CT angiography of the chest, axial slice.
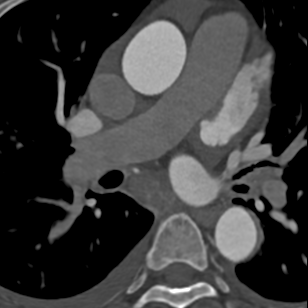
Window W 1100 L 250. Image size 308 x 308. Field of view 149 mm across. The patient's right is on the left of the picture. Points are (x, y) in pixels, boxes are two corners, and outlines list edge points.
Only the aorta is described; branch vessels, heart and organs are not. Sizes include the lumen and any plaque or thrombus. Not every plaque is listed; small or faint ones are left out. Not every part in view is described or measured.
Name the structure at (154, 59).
Contrast-filled lumen of the ascending aorta.
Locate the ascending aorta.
(121, 20)-(185, 94).
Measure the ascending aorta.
Short axis about 29 mm (oblique cut).
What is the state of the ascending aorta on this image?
Not aneurysmal, dissected or narrowed.
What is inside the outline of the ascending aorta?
Contrast-filled lumen: near 440 HU.
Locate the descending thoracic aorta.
(214, 207)-(257, 261).
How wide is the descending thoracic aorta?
About 21 mm wide, cut at a slant.
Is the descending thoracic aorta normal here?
Unremarkable.
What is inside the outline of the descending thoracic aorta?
Contrast-filled lumen: near 420 HU.